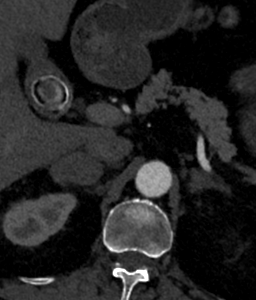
Transverse CT angiography image through the aorta.
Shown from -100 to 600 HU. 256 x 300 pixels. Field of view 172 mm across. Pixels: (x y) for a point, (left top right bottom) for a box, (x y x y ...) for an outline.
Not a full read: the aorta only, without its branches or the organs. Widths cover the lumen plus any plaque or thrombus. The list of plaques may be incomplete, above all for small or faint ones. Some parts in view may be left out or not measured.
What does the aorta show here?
[{"segment": "aorta", "location": "outline (152 162 162 163 170 174 170 184 158 195 146 195 138 187 136 182 139 170 144 165)", "finding": "single lumen, without aneurysm or stenosis", "size": "measuring 24 by 22 mm"}]